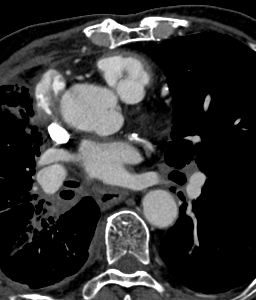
Transverse CT angiogram image through the chest.
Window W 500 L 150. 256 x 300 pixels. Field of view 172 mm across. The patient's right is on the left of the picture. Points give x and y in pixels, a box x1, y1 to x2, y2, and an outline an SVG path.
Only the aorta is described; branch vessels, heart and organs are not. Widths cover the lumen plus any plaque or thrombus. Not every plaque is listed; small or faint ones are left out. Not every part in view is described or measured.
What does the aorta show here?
Descending thoracic aorta x1=143 y1=190 x2=177 y2=226: not aneurysmal, dissected or narrowed, measuring 26 by 23 mm. Lumen: near 230 HU.